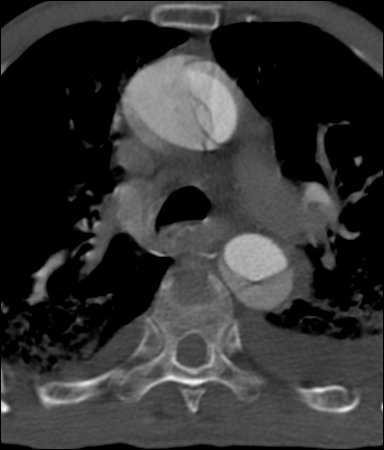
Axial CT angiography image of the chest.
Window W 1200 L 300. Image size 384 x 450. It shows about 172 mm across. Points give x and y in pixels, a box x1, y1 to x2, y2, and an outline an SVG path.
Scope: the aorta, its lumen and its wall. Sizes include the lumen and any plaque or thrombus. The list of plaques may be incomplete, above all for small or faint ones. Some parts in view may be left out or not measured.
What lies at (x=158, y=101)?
False lumen of the ascending aorta.
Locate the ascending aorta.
x1=123 y1=56 x2=237 y2=149.
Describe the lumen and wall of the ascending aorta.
True lumen: (x=212, y=97), along the left wall. False lumen: outline M174 59H182V68L176 75V87L185 98L192 100L189 104V112L192 115L189 121V135L198 143V147L186 146L162 137L150 128L127 102L128 88L140 72Z, along the right wall, about 420 HU.
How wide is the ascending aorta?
Short axis about 40 mm (oblique cut).
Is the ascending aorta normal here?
Dissection.
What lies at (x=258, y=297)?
False lumen of the descending aorta.
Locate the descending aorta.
x1=218 y1=234 x2=294 y2=306.
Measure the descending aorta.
Measuring 36 by 29 mm.
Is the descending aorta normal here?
Dissected, with a true and a false lumen.
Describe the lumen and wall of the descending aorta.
True lumen: outline M243 234H258L272 240L282 250L287 264L283 270L266 278H246L242 284L228 287V281L234 273L225 263V245L234 237Z, on the anterior side, about 510 HU. False lumen: outline M291 276L294 277V284L275 305H246L233 291L234 287L243 284L262 287L264 291L277 278Z, on the posterior side, near 260 HU.
The ascending aorta is involved: Stanford type A.